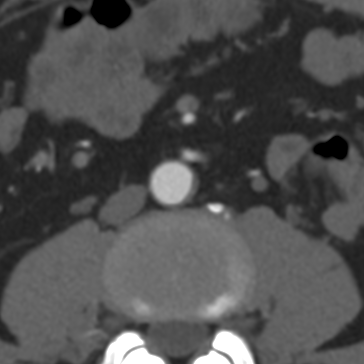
Transverse CT angiogram image through the abdomen.
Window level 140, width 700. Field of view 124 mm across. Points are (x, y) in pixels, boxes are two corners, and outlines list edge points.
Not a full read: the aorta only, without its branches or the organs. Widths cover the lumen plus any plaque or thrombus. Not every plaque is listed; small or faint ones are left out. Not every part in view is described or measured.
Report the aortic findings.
Abdominal aorta outline (167, 162) (178, 162) (191, 173) (189, 191) (177, 203) (163, 203) (153, 191) (153, 174): unremarkable, measuring 15 by 13 mm. Lumen: near 300 HU.